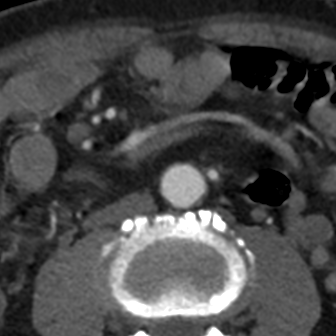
CT angiogram of the abdomen, axial slice.
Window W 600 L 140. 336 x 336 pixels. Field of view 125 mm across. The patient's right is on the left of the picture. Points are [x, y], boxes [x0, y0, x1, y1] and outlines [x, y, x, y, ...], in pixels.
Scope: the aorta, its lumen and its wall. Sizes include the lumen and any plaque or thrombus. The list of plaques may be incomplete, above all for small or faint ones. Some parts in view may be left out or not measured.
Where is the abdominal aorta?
[163, 166, 203, 206].
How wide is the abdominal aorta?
About 15 mm across.
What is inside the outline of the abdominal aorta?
Contrast-filled lumen: near 260 HU.
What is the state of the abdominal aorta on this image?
No aneurysm, dissection or stenosis.